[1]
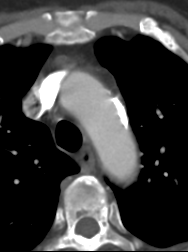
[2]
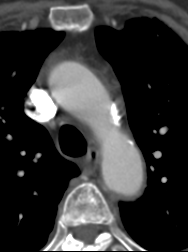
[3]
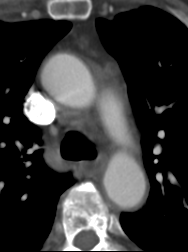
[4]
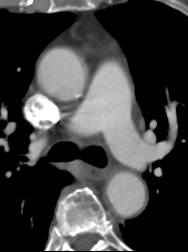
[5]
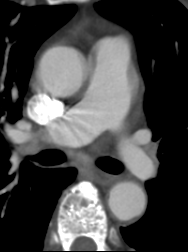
Axial CT angiogram series of the aorta from top to bottom.
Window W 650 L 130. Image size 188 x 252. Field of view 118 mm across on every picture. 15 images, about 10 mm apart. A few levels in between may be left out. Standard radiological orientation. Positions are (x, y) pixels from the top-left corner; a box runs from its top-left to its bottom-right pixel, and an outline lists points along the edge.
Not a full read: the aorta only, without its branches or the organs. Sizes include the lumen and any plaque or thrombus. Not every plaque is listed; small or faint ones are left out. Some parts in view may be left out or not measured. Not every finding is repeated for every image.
Image 1. Aortic arch outline (72, 71) (86, 73) (98, 80) (121, 104) (136, 152) (136, 165) (126, 178) (117, 178) (104, 167) (93, 142) (86, 134) (79, 119) (62, 104) (60, 85): no aneurysm, dissection or stenosis, cut lengthwise, about 27 mm wide. Calcified plaque: (122, 113).
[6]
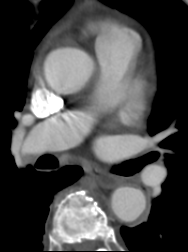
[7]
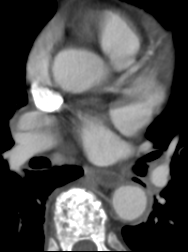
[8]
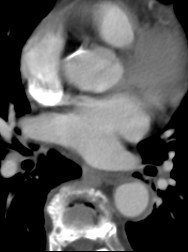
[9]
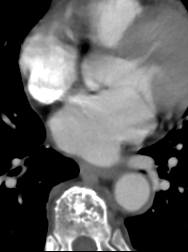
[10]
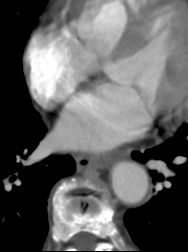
Image 8. Descending aorta (114, 182)-(147, 216): single lumen, without aneurysm or stenosis, about 22 mm across.
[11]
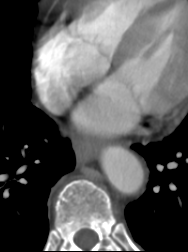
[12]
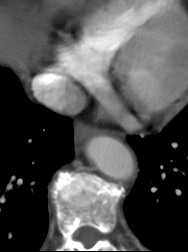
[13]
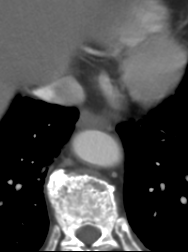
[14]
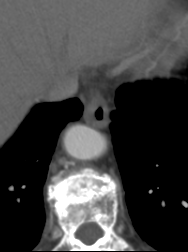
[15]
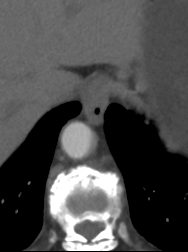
Image 11. Descending aorta (101, 146)-(142, 192): no aneurysm, dissection or stenosis, short axis about 22 mm (oblique cut).
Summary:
No aneurysm, dissection or stenosis on these images. Atherosclerosis, with calcified plaque and non-calcified plaque or thrombus.